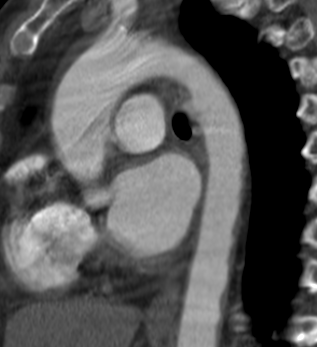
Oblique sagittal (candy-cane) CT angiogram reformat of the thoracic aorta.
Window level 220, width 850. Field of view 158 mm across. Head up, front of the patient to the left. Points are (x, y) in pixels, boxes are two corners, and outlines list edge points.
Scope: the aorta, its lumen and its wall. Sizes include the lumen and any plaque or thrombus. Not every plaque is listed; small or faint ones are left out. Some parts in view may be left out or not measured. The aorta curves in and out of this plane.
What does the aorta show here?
Aorta from the ascending part to the abdominal part outline (110, 33) (133, 34) (141, 44) (158, 42) (192, 57) (237, 118) (241, 155) (232, 225) (238, 230) (214, 346) (178, 346) (211, 166) (201, 112) (190, 107) (191, 90) (164, 73) (127, 86) (109, 109) (107, 150) (94, 176) (69, 171) (57, 150) (52, 122) (60, 84) (77, 59): not aneurysmal, dissected or narrowed, up to about 28 mm wide on this picture. Non-calcified wall material: (217, 328); (222, 301); (234, 231).